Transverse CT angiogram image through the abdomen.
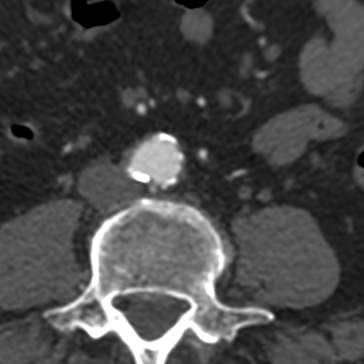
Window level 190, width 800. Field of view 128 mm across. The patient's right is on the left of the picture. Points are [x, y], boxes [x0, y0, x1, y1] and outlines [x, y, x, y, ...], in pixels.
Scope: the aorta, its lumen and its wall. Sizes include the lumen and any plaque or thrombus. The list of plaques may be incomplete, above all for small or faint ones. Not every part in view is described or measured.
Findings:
Abdominal aorta outline [151, 137, 170, 139, 182, 151, 178, 182, 170, 188, 162, 188, 155, 182, 137, 182, 128, 172, 128, 164, 135, 153]: no aneurysm, dissection or stenosis, diameter about 19 mm. Lumen: outline [145, 143, 177, 152, 179, 169, 174, 176, 156, 182, 147, 172, 131, 167, 135, 153]. Calcified plaque: [143, 178], on the right posterior side; [172, 180], on the left posterior side; [180, 156], on the left side.
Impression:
No aneurysm, dissection or stenosis here. Atherosclerosis, with calcified plaque.